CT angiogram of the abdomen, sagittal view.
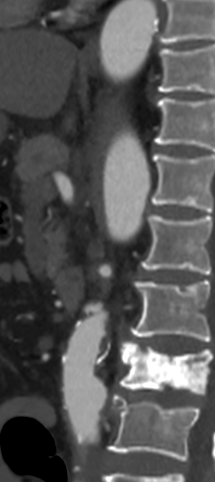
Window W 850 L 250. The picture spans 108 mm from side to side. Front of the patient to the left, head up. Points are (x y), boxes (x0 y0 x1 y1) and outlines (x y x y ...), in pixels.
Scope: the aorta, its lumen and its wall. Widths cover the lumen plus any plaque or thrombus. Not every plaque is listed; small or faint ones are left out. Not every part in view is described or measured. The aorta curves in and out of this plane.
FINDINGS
Descending aorta (101 0 161 76): no aneurysm, dissection or stenosis, up to about 24 mm wide on this picture.
Abdominal aorta (103 134 149 238): single lumen, without aneurysm or stenosis, up to about 23 mm wide on this picture.
Abdominal aorta (62 309 112 445): no aneurysm, dissection or stenosis, up to about 20 mm wide on this picture. Non-calcified plaque or thrombus: (104 341). Wall calcification: (64 358); (79 323).
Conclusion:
No aneurysm, dissection or stenosis here. Atherosclerosis, with calcified plaque and non-calcified plaque or thrombus.